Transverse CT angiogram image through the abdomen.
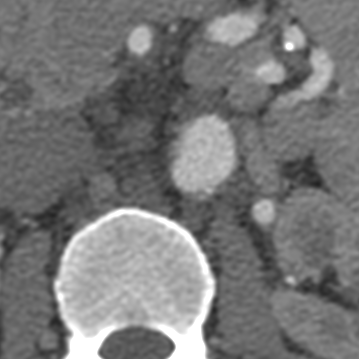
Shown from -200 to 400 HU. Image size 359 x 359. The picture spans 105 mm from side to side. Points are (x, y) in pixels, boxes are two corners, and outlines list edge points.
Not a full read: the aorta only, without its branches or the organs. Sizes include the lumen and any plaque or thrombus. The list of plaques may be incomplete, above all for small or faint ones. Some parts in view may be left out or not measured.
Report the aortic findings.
Abdominal aorta (173, 116)-(235, 193): no aneurysm, dissection or stenosis, about 17 mm wide, cut at a slant.